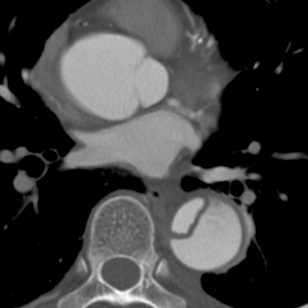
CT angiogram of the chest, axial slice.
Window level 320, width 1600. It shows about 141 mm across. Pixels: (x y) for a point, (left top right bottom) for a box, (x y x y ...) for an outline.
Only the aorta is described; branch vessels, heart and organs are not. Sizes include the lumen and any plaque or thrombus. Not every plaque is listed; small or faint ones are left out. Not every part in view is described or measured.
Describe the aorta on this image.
Proximal ascending aorta: (60 32 167 119)
- finding: borderline calibre; not dissected or narrowed
- size: short axis about 38 mm (oblique cut)
- contrast-filled lumen: near 610 HU
Descending aorta: (169 197 250 270)
- finding: dissection
- size: diameter about 36 mm
- true lumen: outline (195 197 203 199 203 207 195 214 193 223 186 233 173 232 171 222 175 212 185 202), on the right anterior side
- false lumen: outline (211 197 228 203 237 214 241 225 240 247 230 264 214 270 195 270 187 267 175 256 169 246 169 239 190 235 200 215 209 205), near 610 HU
The ascending aorta is spared here and on the rest of the scan: Stanford type B.